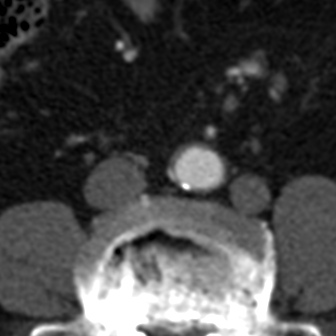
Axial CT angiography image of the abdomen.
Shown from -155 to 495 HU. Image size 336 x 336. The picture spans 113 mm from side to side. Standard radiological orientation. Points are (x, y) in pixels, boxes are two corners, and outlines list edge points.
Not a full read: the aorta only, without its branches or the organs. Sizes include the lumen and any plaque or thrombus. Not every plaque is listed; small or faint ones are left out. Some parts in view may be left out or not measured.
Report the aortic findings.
Abdominal aorta (171, 141)-(222, 190): single lumen, without aneurysm or stenosis, 18 x 17 mm. Contrast-filled lumen: (200, 168), near 300 HU.